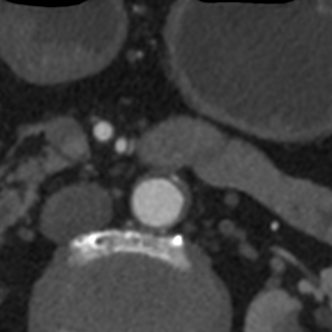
CT angiogram of the abdomen, axial slice.
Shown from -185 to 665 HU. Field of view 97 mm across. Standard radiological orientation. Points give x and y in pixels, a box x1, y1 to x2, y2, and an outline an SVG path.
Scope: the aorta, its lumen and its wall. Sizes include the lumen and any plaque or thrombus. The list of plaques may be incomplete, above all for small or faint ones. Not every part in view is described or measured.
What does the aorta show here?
Abdominal aorta: x1=134 y1=171 x2=195 y2=223
- finding: single lumen, without aneurysm or stenosis
- size: 18 x 15 mm
- lumen: outline M151 180H167L181 197L177 215L165 223L144 221L134 207L136 190Z
- non-calcified plaque or thrombus: (x=156, y=175), on the anterior side; outline M182 182L195 197V206L182 217L178 191Z, on the left side